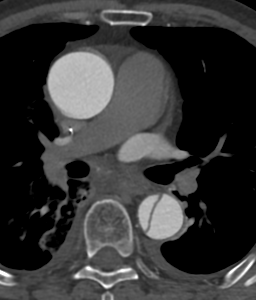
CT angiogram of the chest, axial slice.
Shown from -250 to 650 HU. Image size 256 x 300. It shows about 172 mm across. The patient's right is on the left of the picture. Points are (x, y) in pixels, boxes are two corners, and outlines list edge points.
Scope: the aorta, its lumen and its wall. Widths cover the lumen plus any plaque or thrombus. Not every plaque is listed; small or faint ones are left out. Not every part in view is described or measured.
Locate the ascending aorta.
Outline (73, 52) (89, 52) (100, 56) (109, 65) (113, 75) (113, 88) (109, 101) (98, 113) (87, 118) (74, 118) (63, 114) (54, 103) (48, 90) (48, 76) (52, 66) (58, 59).
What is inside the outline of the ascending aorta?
Patent lumen: about 400 HU.
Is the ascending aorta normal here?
Dilated; no dissection or stenosis.
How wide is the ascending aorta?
Diameter about 45 mm.
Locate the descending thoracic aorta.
Outline (151, 195) (168, 195) (180, 203) (182, 224) (171, 236) (165, 238) (152, 238) (145, 232) (139, 222) (139, 206) (144, 199).
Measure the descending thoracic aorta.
Diameter about 30 mm.
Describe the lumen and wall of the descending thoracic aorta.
True lumen: outline (151, 195) (158, 195) (158, 197) (150, 212) (149, 224) (144, 230) (139, 222) (138, 209) (142, 201), on the right side. False lumen: outline (162, 195) (171, 196) (178, 202) (182, 211) (182, 224) (171, 236) (165, 238) (152, 238) (146, 233) (154, 215) (153, 210) (158, 205), on the left posterior side, about 380 HU.
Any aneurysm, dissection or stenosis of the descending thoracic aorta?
Dissected, with a true and a false lumen.
The ascending aorta is spared here and on the rest of the scan: Stanford type B.